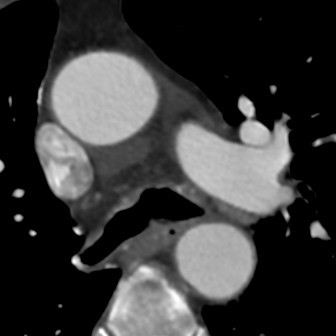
CT angiogram of the chest, axial slice.
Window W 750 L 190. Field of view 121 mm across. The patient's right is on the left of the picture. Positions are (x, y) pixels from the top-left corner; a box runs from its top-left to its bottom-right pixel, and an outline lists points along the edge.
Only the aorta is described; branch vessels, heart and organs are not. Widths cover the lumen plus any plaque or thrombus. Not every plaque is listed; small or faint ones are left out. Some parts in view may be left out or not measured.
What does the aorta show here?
Ascending aorta outline (90, 52) (117, 52) (133, 57) (152, 76) (158, 92) (156, 108) (145, 124) (128, 138) (114, 144) (94, 146) (83, 142) (56, 119) (51, 108) (51, 89) (58, 73) (72, 59): slightly wide (borderline), with no dissection or stenosis, diameter about 36 mm.
Descending thoracic aorta outline (201, 223) (233, 226) (252, 247) (249, 279) (228, 298) (209, 298) (179, 274) (175, 260) (177, 242) (189, 228): not aneurysmal, dissected or narrowed, 29 x 27 mm.